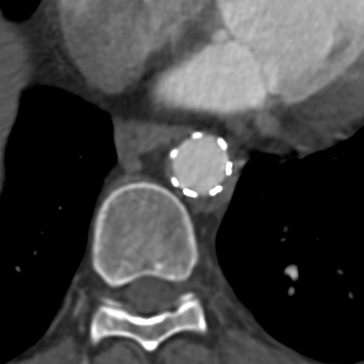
Axial CT angiogram image of the chest.
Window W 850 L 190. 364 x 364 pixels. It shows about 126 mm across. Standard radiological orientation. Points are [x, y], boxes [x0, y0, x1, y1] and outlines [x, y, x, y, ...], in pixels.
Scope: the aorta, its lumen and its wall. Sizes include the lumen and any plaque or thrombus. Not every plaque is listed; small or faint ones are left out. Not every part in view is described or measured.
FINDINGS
Descending aorta [168, 134, 235, 209]: no aneurysm, dissection or stenosis, about 25 mm across. Lumen: outline [199, 135, 211, 136, 227, 156, 224, 177, 209, 193, 196, 193, 194, 187, 180, 185, 174, 173, 172, 155, 186, 140], along the anterior wall, near 340 HU. Non-calcified plaque or thrombus: [213, 200], along the left posterior wall, about 50 HU. A stent is in place; its struts show as bright spots around the lumen.
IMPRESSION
No aneurysm, dissection or stenosis here. Atherosclerosis, with non-calcified plaque or thrombus.